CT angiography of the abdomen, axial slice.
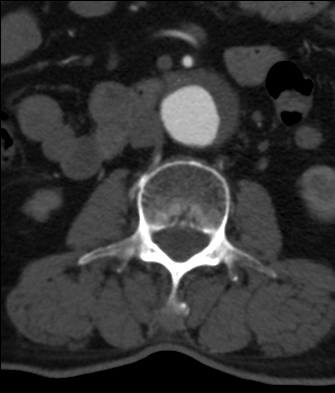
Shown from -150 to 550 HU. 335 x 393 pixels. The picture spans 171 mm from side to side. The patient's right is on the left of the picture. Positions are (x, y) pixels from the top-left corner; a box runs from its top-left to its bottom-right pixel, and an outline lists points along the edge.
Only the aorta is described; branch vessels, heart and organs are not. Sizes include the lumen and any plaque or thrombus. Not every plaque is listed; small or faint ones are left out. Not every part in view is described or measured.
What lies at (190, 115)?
Lumen of the abdominal aorta.
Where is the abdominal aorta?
(160, 71)-(241, 152).
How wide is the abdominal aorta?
Diameter about 42 mm.
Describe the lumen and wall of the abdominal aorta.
Lumen: outline (185, 86) (199, 86) (213, 101) (218, 123) (214, 138) (209, 143) (185, 143) (174, 138) (162, 119) (161, 109) (165, 98), on the right side. Non-calcified wall material: (226, 102), along the left anterior wall, about 30 HU.
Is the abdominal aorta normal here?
Aneurysmal.